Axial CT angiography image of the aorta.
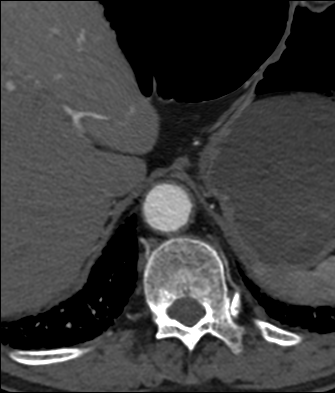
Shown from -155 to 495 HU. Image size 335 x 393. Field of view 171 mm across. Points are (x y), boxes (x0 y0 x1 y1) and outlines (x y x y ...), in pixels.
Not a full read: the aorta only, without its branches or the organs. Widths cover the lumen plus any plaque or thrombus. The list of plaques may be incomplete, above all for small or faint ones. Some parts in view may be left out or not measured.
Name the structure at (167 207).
Contrast-filled lumen of the aorta.
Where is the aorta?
(141 182 192 232).
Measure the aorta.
Diameter about 26 mm.
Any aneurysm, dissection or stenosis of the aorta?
Not aneurysmal, dissected or narrowed.
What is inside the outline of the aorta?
Contrast-filled lumen: about 300 HU.